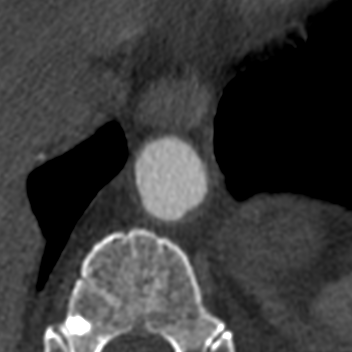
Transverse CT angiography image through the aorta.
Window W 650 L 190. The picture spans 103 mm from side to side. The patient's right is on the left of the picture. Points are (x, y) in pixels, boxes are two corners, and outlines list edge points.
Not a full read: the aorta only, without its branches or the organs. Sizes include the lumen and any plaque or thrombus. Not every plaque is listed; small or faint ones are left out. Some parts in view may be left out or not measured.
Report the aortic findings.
Aorta outline (159, 138) (185, 142) (209, 175) (206, 201) (190, 217) (148, 217) (131, 200) (131, 168) (143, 147): no aneurysm, dissection or stenosis, about 24 mm across. Non-calcified plaque or thrombus: (135, 196), on the right side, about 30 HU.